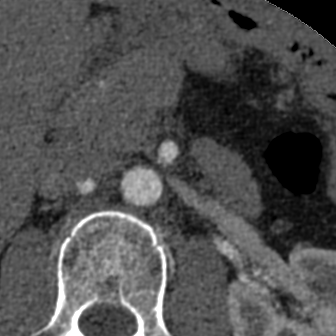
Transverse CT image through the abdomen.
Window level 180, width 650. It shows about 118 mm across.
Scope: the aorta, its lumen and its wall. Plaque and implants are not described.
In view: abdominal aorta.
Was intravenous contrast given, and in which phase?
Contrast-enhanced, arterial phase. Attenuation in the aorta is near 290 HU.
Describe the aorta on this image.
Normal aorta.